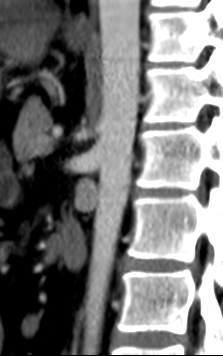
CT angiogram of the abdomen, sagittal view.
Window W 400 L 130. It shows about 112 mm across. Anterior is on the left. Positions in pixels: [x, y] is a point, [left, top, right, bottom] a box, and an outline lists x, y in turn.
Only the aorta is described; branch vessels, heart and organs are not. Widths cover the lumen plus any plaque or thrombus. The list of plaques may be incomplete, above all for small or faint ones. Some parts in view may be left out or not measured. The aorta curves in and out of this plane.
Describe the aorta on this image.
Aorta from the descending thoracic part to the abdominal part outline [99, 0, 138, 0, 138, 100, 128, 192, 106, 276, 97, 342, 94, 344, 96, 349, 86, 352, 87, 304, 98, 207, 95, 201, 101, 181, 101, 172, 91, 159, 91, 149, 99, 137, 95, 126, 103, 107]: normal, up to about 19 mm wide on this picture.